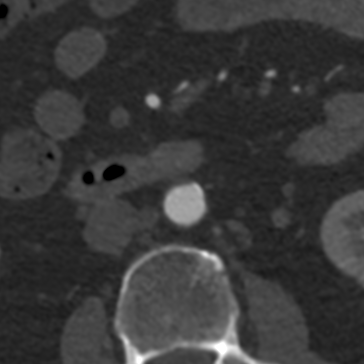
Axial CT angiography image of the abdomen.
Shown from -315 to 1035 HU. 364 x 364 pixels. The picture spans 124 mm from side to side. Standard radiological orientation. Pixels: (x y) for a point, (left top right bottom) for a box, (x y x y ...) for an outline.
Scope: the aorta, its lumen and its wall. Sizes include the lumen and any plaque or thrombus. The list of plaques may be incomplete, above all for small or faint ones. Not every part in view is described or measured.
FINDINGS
Abdominal aorta (164 185 204 225): not aneurysmal, dissected or narrowed, about 14 mm across.
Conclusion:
No aneurysm, dissection or stenosis here.